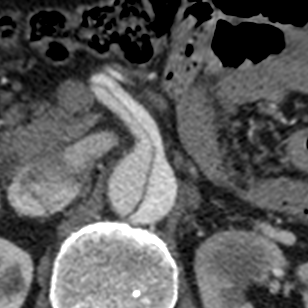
Axial CT angiogram image of the aorta.
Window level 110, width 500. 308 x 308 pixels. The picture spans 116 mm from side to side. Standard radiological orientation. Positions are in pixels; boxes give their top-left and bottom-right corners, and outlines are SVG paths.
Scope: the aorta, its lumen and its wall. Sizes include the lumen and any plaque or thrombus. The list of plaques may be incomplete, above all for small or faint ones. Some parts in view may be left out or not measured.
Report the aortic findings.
[{"segment": "aorta", "location": "x1=110 y1=130 x2=175 y2=223", "finding": "dissection, with two lumens", "size": "measuring 34 by 24 mm", "true lumen": "outline M140 132L146 133L150 139V160L139 200L122 214L110 196L111 178L115 176V169L135 151L142 139L138 137Z, on the right side", "false lumen": "outline M149 130L159 134L164 159L175 178V197L173 205L156 220L135 223L130 217L145 200L156 157Z, on the left posterior side, near 250 HU"}]